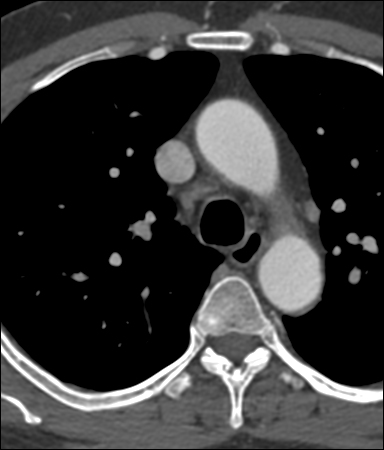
Transverse CT angiogram image through the chest.
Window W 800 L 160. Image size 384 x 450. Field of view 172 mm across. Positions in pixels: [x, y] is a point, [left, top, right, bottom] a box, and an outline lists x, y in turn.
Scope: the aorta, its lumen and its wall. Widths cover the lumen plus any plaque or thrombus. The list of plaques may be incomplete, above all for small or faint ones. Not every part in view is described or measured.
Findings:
Ascending aorta [198, 101, 275, 189]: not aneurysmal, dissected or narrowed, short axis about 29 mm (oblique cut).
Descending thoracic aorta [258, 234, 320, 311]: normal, about 28 mm wide, cut at a slant.
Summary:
No aneurysm, dissection or stenosis here.